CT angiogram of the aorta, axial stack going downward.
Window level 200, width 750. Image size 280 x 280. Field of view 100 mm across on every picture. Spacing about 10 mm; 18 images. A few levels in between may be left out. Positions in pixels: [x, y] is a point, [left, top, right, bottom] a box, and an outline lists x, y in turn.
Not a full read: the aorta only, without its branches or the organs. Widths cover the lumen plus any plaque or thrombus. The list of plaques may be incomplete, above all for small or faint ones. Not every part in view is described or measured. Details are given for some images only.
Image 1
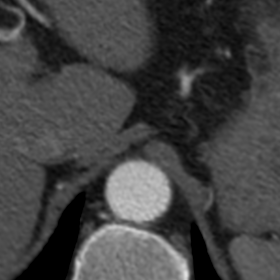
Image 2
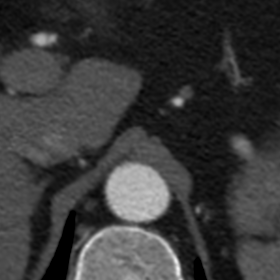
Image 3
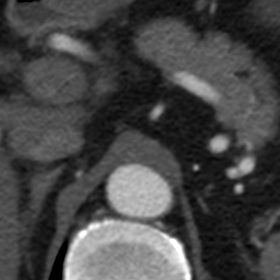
Image 2. Aorta [107, 163, 168, 220]: single lumen, without aneurysm or stenosis, diameter about 22 mm.
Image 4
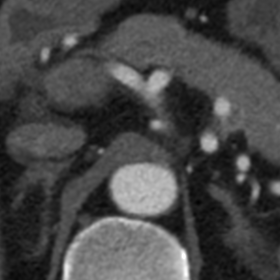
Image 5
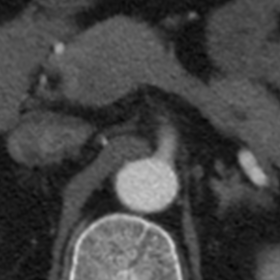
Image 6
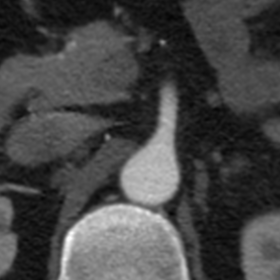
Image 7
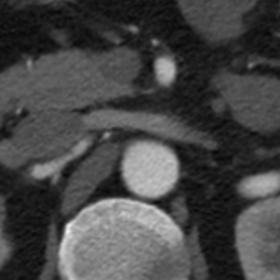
Image 5. Aorta [117, 157, 176, 210]: not aneurysmal, dissected or narrowed, measuring 22 by 19 mm.
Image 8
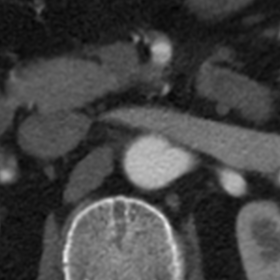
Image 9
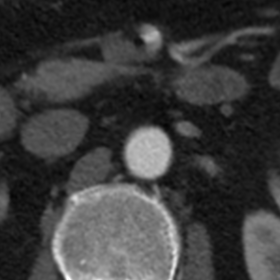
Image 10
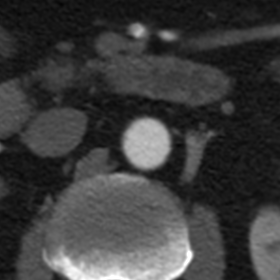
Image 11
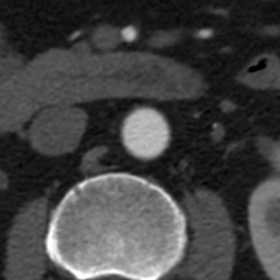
Image 11. Abdominal aorta [124, 110, 168, 156]: single lumen, without aneurysm or stenosis, measuring 17 by 16 mm.
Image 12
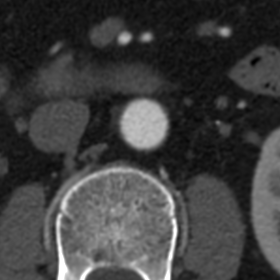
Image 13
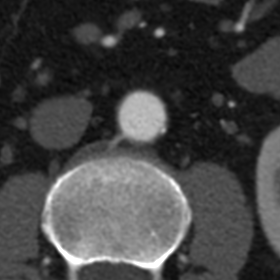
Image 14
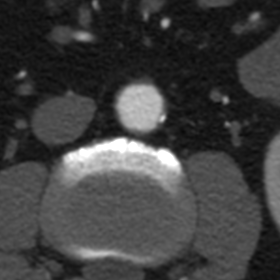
Image 13. Abdominal aorta [118, 93, 164, 139]: no aneurysm, dissection or stenosis, about 17 mm across.
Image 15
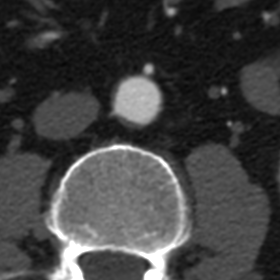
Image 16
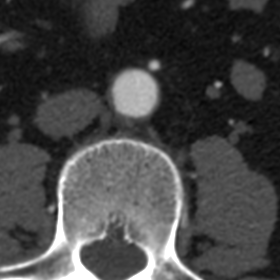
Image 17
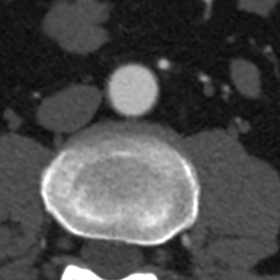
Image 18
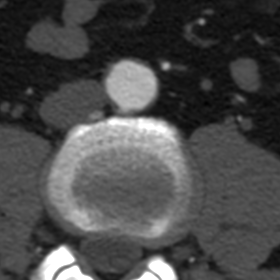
Image 18. Abdominal aorta [107, 61, 155, 109]: single lumen, without aneurysm or stenosis, 18 x 17 mm.
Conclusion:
No aneurysm, dissection or stenosis on these images.